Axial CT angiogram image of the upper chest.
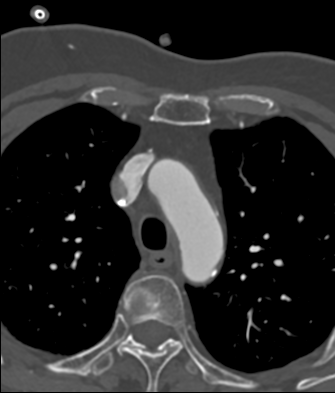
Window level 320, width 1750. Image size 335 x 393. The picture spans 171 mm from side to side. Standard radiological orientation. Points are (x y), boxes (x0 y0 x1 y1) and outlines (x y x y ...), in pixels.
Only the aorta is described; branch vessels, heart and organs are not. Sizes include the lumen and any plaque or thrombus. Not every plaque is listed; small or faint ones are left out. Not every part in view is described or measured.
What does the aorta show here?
Aortic arch: outline (161 159 177 160 184 164 193 173 203 194 218 210 224 253 216 265 216 273 205 282 190 281 182 273 178 266 177 237 169 226 156 198 148 189 149 169)
- finding: not aneurysmal, dissected or narrowed
- size: cut lengthwise, about 24 mm wide
- contrast-filled lumen: about 660 HU
- calcified plaque: (213 273)